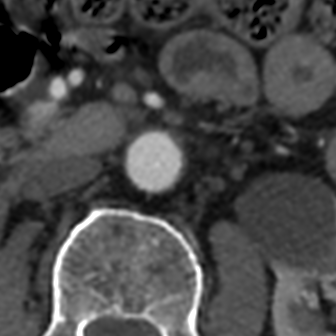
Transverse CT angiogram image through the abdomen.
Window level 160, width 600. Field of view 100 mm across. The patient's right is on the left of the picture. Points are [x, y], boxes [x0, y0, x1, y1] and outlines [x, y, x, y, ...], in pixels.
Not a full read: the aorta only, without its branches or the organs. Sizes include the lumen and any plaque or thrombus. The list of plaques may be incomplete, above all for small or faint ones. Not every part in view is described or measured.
FINDINGS
Abdominal aorta outline [149, 132, 164, 134, 179, 151, 179, 169, 158, 190, 140, 188, 128, 172, 130, 146]: single lumen, without aneurysm or stenosis, 17 x 15 mm. Patent lumen: near 280 HU.
Summary:
No aneurysm, dissection or stenosis here.